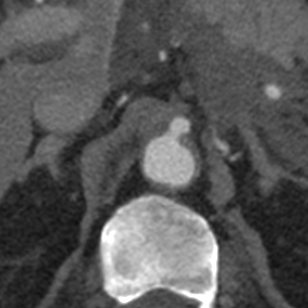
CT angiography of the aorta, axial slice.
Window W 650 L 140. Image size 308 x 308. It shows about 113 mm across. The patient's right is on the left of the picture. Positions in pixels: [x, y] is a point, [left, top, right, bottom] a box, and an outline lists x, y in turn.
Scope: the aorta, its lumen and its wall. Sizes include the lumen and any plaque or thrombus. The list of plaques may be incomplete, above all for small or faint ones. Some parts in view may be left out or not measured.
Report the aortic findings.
Aorta: [145, 128, 202, 191]
- finding: not aneurysmal, dissected or narrowed
- size: diameter about 22 mm
- patent lumen: outline [171, 128, 178, 129, 175, 140, 188, 151, 193, 163, 190, 178, 175, 185, 156, 180, 145, 171, 147, 147, 158, 138, 163, 138], about 270 HU
- non-calcified plaque or thrombus: [161, 186], on the right posterior side; [194, 152], on the left anterior side